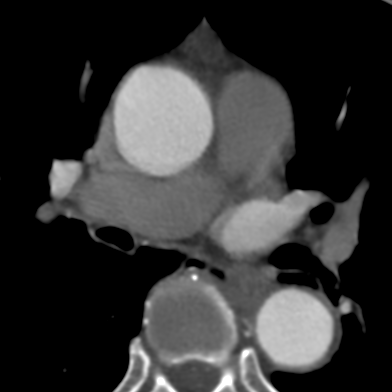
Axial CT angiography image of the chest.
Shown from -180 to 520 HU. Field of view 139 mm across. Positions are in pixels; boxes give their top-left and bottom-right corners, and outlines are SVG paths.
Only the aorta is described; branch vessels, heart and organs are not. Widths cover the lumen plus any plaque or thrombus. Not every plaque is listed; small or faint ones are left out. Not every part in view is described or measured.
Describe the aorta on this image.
Proximal ascending aorta x1=112 y1=66 x2=212 y2=175: borderline in width, below aneurysm size; no dissection or stenosis, about 38 mm across.
Descending thoracic aorta x1=256 y1=289 x2=333 y2=366: not aneurysmal, dissected or narrowed, diameter about 28 mm.